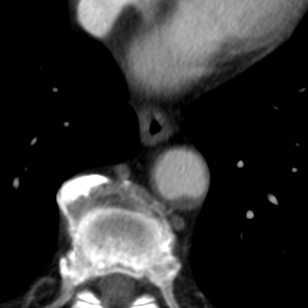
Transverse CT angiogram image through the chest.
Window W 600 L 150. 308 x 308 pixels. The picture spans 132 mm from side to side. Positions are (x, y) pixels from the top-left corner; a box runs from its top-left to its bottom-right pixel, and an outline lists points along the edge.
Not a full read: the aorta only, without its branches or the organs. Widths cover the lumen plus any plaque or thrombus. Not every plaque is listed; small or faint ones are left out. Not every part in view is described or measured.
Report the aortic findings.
Descending thoracic aorta outline (170, 151) (192, 153) (203, 169) (204, 193) (192, 205) (173, 204) (158, 187) (158, 166): no aneurysm, dissection or stenosis, measuring 24 by 20 mm. Contrast-filled lumen: near 220 HU. Non-calcified wall material: (184, 201), on the posterior side, near 40 HU.